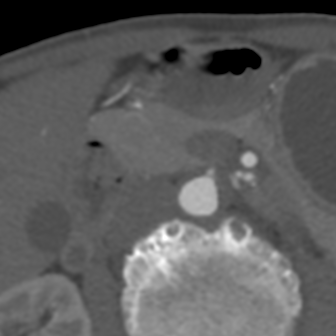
Axial CT angiography image of the abdomen.
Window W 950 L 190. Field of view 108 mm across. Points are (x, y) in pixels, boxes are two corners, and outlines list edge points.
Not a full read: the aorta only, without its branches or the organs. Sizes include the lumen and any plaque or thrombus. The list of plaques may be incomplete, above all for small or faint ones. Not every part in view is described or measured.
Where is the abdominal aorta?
Outline (196, 178) (209, 178) (216, 187) (216, 208) (209, 215) (193, 215) (179, 204) (181, 189).
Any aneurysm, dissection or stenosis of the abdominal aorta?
No aneurysm, dissection or stenosis.
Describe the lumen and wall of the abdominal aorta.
Lumen: near 380 HU.
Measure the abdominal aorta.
Diameter about 12 mm.